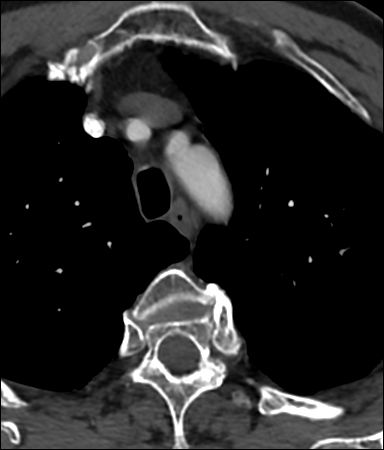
Axial CT angiography image of the upper chest.
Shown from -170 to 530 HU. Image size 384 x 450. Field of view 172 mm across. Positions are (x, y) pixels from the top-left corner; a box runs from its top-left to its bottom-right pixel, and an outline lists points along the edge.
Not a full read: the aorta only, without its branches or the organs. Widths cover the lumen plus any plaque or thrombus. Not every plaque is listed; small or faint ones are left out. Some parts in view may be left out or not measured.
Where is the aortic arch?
Outline (176, 135) (185, 138) (189, 150) (203, 150) (216, 163) (224, 185) (224, 206) (221, 209) (209, 209) (179, 175) (174, 156) (170, 152) (170, 142).
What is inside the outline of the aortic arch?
Lumen: near 300 HU.
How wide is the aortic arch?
Only partly in this plane.
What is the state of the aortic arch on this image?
No aneurysm, dissection or stenosis.